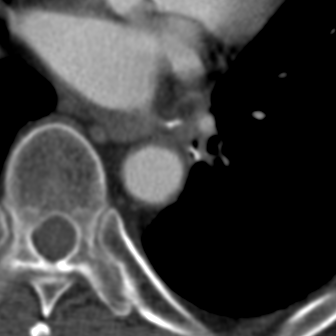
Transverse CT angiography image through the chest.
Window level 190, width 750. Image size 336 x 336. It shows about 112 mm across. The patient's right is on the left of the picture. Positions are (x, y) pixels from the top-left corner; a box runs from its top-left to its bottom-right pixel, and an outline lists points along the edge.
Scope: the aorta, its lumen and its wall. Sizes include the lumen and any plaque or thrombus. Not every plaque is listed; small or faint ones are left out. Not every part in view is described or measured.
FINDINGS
Descending thoracic aorta outline (147, 145) (171, 149) (182, 162) (180, 185) (163, 202) (141, 200) (124, 183) (124, 162): not aneurysmal, dissected or narrowed, diameter about 20 mm.
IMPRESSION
No aneurysm, dissection or stenosis here.